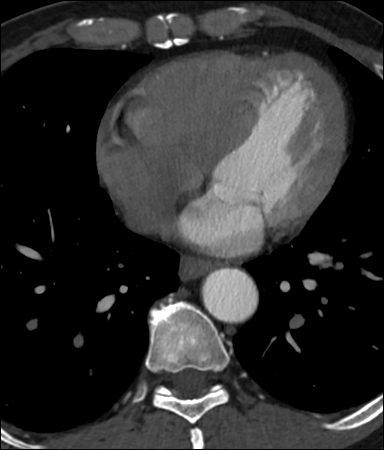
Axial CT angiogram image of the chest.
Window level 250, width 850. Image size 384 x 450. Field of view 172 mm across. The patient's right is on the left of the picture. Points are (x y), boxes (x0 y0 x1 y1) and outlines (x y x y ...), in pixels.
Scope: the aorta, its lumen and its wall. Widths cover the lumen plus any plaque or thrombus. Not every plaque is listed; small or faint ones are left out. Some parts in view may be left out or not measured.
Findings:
Descending aorta (203 269 257 321): single lumen, without aneurysm or stenosis, about 24 mm across.
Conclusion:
No aneurysm, dissection or stenosis here.